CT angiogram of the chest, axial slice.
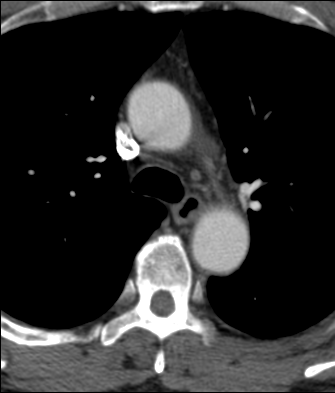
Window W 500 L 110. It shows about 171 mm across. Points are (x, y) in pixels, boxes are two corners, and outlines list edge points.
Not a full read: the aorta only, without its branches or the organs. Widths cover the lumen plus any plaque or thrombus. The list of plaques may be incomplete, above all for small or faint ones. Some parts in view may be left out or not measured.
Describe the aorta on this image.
Ascending aorta (128, 83)-(189, 147): single lumen, without aneurysm or stenosis, about 33 mm across. Patent lumen: near 210 HU.
Descending aorta (190, 206)-(248, 273): wider than usual, about 33 mm across. Patent lumen: near 210 HU.